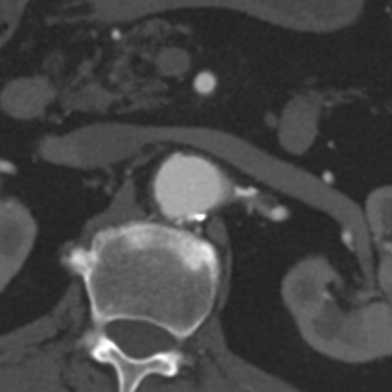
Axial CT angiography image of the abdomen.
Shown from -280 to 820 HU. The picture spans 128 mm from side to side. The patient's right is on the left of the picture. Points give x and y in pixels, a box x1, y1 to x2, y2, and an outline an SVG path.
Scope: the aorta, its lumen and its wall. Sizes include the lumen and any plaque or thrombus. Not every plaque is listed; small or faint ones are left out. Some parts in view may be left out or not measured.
FINDINGS
Abdominal aorta x1=154 y1=155 x2=231 y2=222: single lumen, without aneurysm or stenosis, diameter about 23 mm. Calcified plaque: (x=200, y=217), on the posterior side.
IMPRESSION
No aneurysm, dissection or stenosis here. Atherosclerosis, with calcified plaque.